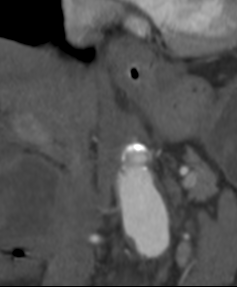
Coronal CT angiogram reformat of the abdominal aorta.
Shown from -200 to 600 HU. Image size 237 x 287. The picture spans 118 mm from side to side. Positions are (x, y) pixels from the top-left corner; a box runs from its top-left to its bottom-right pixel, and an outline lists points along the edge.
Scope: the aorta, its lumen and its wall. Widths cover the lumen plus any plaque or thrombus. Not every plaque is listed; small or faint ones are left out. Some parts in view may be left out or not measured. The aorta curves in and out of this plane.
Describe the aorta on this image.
[{"segment": "abdominal aorta", "location": "(117, 140)-(168, 256)", "finding": "not aneurysmal, dissected or narrowed", "size": "greatest width here about 22 mm", "wall calcification": "(138, 147)"}]